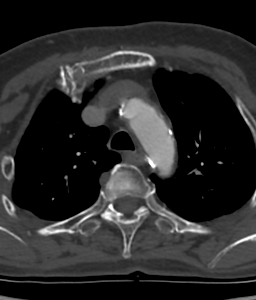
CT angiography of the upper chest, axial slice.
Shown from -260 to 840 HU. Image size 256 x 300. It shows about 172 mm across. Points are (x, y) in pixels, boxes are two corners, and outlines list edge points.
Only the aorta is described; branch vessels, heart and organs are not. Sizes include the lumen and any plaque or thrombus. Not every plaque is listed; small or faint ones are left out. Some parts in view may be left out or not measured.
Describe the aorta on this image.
Aortic arch outline (131, 98) (141, 99) (153, 107) (157, 112) (162, 113) (164, 115) (165, 124) (172, 131) (174, 154) (170, 171) (167, 174) (160, 174) (151, 170) (151, 166) (145, 157) (145, 150) (139, 139) (130, 125) (128, 123) (123, 123) (120, 119) (120, 104): not aneurysmal, dissected or narrowed, cut lengthwise, about 21 mm wide. Calcified plaque: (121, 113); (151, 163); (170, 132).